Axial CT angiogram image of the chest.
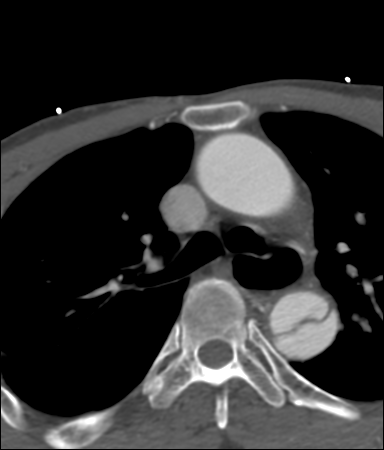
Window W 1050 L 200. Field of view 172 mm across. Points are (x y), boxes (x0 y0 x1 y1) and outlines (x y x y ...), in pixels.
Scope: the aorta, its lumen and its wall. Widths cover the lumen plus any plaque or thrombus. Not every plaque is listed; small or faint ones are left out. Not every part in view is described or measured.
Findings:
Ascending aorta outline (222 134 251 135 265 143 282 160 293 183 293 195 290 203 281 212 270 215 236 212 216 203 203 191 197 176 198 156 210 140): single lumen, without aneurysm or stenosis, about 34 mm wide, cut at a slant.
Descending thoracic aorta outline (299 291 309 291 320 296 336 313 338 321 338 329 329 344 308 357 287 356 281 353 276 348 276 338 270 327 270 312 273 306 287 294): dissection, diameter about 30 mm. True lumen: outline (299 291 309 291 321 297 327 303 326 314 317 318 306 317 276 335 270 327 270 312 273 306 287 294), along the right anterior wall, near 440 HU. False lumen: outline (331 311 336 313 338 329 326 347 308 357 287 356 276 348 276 336 287 330 294 332 296 326 313 323 318 318 322 318 323 321), on the posterior side, about 420 HU.
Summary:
Dissection of the descending thoracic aorta. The ascending aorta is spared here and on the rest of the scan: Stanford type B.